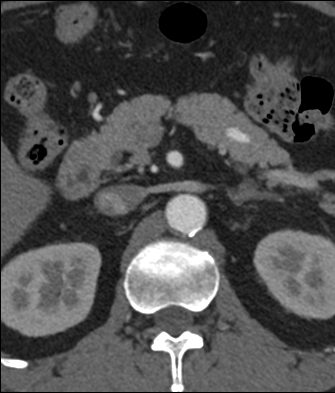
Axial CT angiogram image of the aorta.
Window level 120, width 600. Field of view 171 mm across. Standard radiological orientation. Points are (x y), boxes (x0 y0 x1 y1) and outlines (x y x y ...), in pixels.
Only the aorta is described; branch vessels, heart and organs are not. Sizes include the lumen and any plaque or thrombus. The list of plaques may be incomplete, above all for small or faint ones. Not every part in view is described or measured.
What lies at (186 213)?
Patent lumen of the aorta.
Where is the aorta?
(168 197 203 235).
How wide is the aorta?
Measuring 21 by 18 mm.
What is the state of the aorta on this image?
Not aneurysmal, dissected or narrowed.
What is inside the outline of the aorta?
Patent lumen: about 260 HU. Wall calcification: (191 234), on the left posterior side.